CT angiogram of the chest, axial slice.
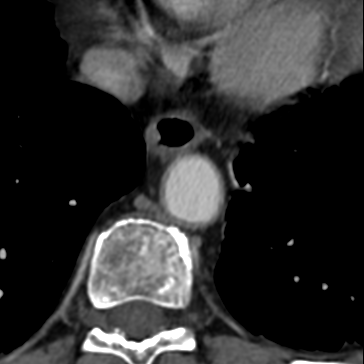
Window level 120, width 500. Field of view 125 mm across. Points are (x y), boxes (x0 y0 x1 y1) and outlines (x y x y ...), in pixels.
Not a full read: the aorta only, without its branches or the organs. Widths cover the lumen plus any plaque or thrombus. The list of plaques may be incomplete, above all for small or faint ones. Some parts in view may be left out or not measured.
Aorta:
Descending thoracic aorta (156 153 225 226): no aneurysm, dissection or stenosis, measuring 25 by 24 mm. Patent lumen: outline (183 159 205 161 217 179 217 206 207 220 181 218 167 206 165 189 169 175), near 220 HU. Non-calcified wall material: (160 188), along the right wall, near 60 HU.
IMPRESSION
No aneurysm, dissection or stenosis here. Atherosclerosis, with non-calcified plaque or thrombus.